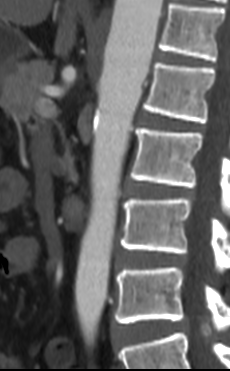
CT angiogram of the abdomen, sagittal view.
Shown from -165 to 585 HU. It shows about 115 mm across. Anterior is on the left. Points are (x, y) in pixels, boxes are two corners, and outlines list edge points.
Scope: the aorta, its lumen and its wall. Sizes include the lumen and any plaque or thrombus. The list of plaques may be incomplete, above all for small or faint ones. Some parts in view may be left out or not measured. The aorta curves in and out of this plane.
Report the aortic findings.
Aorta from the descending thoracic part to the abdominal part outline (118, 0) (161, 1) (149, 66) (131, 113) (130, 129) (126, 131) (127, 137) (119, 161) (105, 296) (94, 321) (95, 324) (83, 325) (76, 292) (77, 279) (83, 241) (94, 211) (96, 143) (94, 122) (100, 103) (100, 79) (106, 63) (104, 56) (114, 26): not aneurysmal, dissected or narrowed, greatest width here about 22 mm. Wall calcification: (96, 120).